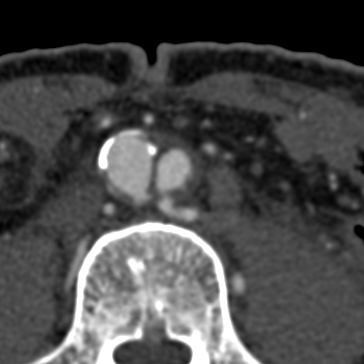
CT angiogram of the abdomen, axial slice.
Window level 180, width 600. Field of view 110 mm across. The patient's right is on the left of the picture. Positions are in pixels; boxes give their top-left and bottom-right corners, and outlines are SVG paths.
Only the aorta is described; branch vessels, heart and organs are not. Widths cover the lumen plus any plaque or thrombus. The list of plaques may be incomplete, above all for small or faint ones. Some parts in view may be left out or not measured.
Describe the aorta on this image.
Abdominal aorta x1=97 y1=129 x2=200 y2=205: dissection, with two lumens, 32 x 23 mm. True lumen: (x=173, y=169), on the left side, near 280 HU. False lumen: outline M127 135L140 137L145 152L152 156L145 193L135 196L122 192L107 172L110 149Z, on the right side, about 260 HU. Non-calcified plaque or thrombus: outline M154 134L180 140L194 149L200 160V182L196 191L179 203L131 205L119 195H144L152 167L156 169V187L162 193L182 186L190 174V160L182 150H170L159 159L155 157L157 144L149 139Z, on the left posterior side, about 60 HU. Calcified plaque: (x=102, y=162), along the right anterior wall.